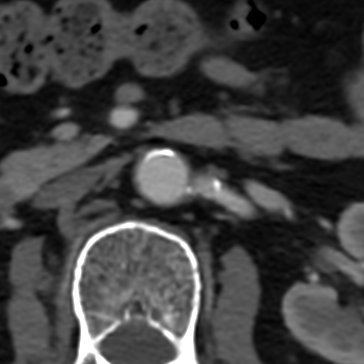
Transverse CT angiography image through the abdomen.
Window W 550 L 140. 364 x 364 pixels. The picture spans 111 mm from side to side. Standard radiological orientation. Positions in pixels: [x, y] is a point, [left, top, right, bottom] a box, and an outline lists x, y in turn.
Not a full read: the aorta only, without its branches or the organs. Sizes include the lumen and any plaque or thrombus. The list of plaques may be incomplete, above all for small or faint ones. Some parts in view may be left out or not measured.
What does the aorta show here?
Abdominal aorta [138, 149, 190, 201]: no aneurysm, dissection or stenosis, 17 x 15 mm. Wall calcification: [167, 152], on the anterior side.